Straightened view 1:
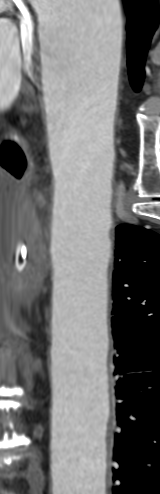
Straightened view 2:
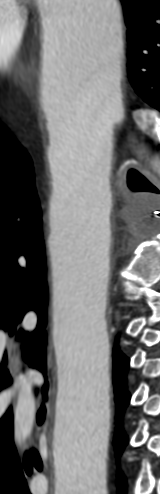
Straightened (curved planar) CT angiography reformats of the aorta in two planes at right angles.
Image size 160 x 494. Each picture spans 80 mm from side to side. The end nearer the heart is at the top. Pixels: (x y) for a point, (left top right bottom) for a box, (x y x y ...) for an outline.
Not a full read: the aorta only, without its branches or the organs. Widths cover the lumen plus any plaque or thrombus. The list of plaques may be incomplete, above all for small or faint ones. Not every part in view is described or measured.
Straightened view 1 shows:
Aorta from the ascending part to the descending thoracic part outline (24 0 117 0 120 11 120 57 109 179 111 221 105 276 107 349 113 352 109 359 109 374 112 375 111 493 50 492 50 357 54 290 50 249 55 181 39 75 42 67 39 16 36 11 28 10): mildly dilated in the ascending part and in the descending part, up to about 40 mm wide on this picture. Non-calcified wall material: outline (107 430 110 431 112 444 110 453 111 493 105 493 107 467 105 433); (110 354).
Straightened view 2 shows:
Aorta from the ascending part to the descending thoracic part outline (37 0 114 0 119 13 122 113 111 127 109 260 103 316 111 373 110 493 51 493 48 486 53 461 48 403 54 326 54 268 49 249 54 190 50 187 50 131 41 99 43 26): wider than usual in the descending part. Non-calcified wall material: (52 487); (53 389).
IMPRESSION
Mild dilatation of the proximal ascending aorta and descending thoracic aorta. Atherosclerosis, with non-calcified plaque or thrombus.